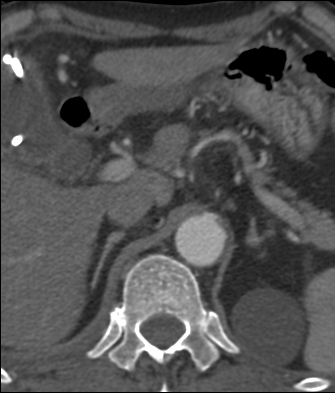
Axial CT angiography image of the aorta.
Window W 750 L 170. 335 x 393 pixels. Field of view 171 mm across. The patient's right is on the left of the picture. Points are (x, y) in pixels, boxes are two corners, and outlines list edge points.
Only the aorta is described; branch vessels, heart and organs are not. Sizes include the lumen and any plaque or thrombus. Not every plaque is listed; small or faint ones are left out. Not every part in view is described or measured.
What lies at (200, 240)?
Lumen of the aorta.
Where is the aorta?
Outline (199, 211) (210, 211) (218, 216) (224, 232) (222, 249) (209, 264) (205, 265) (187, 261) (178, 250) (176, 242) (178, 228).
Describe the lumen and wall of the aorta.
Lumen: about 270 HU.
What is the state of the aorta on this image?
Mild dilatation; no dissection or stenosis.
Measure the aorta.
Measuring 28 by 24 mm.